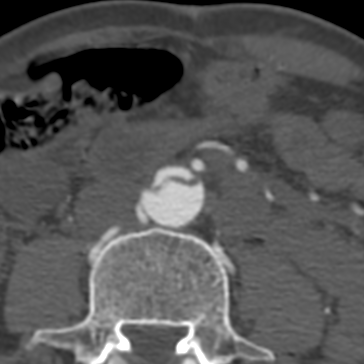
Transverse CT angiogram image through the abdomen.
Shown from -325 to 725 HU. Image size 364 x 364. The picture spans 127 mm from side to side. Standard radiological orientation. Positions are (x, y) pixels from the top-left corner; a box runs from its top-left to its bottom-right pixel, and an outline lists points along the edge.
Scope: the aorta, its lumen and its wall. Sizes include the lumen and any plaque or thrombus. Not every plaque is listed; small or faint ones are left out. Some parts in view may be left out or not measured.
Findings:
Abdominal aorta (141, 167)-(203, 226): dissection, with two lumens, diameter about 21 mm. True lumen: outline (166, 167) (182, 167) (191, 176) (170, 176) (165, 183) (155, 184) (156, 173), on the anterior side, about 500 HU. False lumen: (174, 205), about 500 HU.
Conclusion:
Dissection of the abdominal aorta.